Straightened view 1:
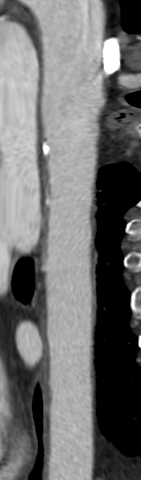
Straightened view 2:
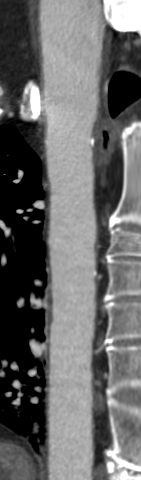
CT angiography: the aorta straightened along its center line, two perpendicular views.
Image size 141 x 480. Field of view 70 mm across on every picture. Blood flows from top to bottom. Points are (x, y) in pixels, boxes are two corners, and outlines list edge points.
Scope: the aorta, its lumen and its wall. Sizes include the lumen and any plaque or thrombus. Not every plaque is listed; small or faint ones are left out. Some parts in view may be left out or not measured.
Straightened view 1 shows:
Aorta from the ascending part to the descending thoracic part: outline (32, 0) (99, 0) (103, 13) (103, 62) (96, 77) (103, 101) (94, 117) (91, 179) (97, 265) (90, 479) (50, 479) (52, 366) (45, 305) (52, 185) (41, 98) (44, 43) (27, 4)
- finding: not aneurysmal, dissected or narrowed
- size: greatest width here about 30 mm
- non-calcified plaque or thrombus: outline (91, 203) (96, 207) (92, 215) (95, 223) (93, 229) (90, 228) (88, 218); outline (90, 243) (93, 243) (96, 255) (94, 257) (96, 265) (92, 272) (93, 279) (89, 276)
- calcified plaque: (46, 149)
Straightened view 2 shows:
Aorta from the ascending part to the descending thoracic part: outline (41, 0) (100, 0) (101, 7) (90, 159) (94, 241) (102, 244) (93, 247) (91, 479) (49, 477) (49, 261) (42, 255) (51, 249) (41, 186) (48, 169)
- finding: single lumen, without aneurysm or stenosis
- size: greatest width here about 30 mm
- non-calcified plaque or thrombus: (47, 184); (49, 307)
- calcified plaque: (92, 141)
Summary:
No aneurysm, dissection or stenosis here. Atherosclerosis, with calcified plaque and non-calcified plaque or thrombus.